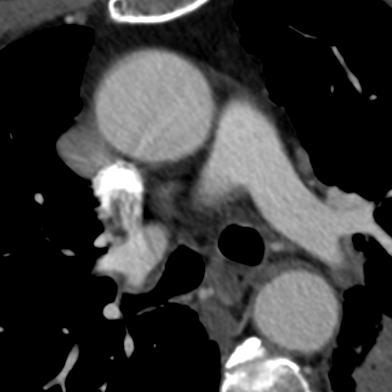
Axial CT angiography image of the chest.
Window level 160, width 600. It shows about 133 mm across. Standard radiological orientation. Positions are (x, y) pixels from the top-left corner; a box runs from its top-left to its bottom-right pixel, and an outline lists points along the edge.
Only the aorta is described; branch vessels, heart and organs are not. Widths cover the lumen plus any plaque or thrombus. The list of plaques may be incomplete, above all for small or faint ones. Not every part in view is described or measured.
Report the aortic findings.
Ascending aorta: (96, 52)-(212, 159)
- finding: borderline calibre; not dissected or narrowed
- size: about 38 mm across
Descending aorta: (248, 261)-(336, 349)
- finding: single lumen, without aneurysm or stenosis
- size: diameter about 30 mm
- contrast-filled lumen: outline (284, 273) (308, 273) (318, 277) (336, 301) (336, 321) (330, 334) (315, 349) (290, 349) (280, 345) (271, 335) (266, 335) (256, 321) (254, 311) (258, 295), about 220 HU
- non-calcified wall material: (275, 271), along the right anterior wall